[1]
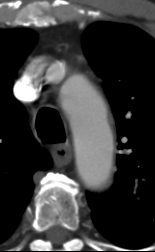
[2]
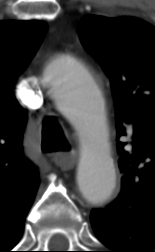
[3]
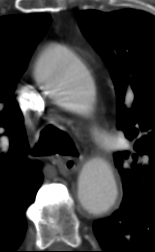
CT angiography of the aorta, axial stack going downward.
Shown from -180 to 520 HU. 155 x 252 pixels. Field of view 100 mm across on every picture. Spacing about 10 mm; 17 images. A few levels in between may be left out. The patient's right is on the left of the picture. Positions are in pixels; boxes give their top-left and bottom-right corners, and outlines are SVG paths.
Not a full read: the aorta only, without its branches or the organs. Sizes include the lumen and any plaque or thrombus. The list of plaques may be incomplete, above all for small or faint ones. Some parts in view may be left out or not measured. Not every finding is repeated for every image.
Image 1. Aortic arch x1=67 y1=77 x2=112 y2=184: no aneurysm, dissection or stenosis, cut lengthwise, about 24 mm wide.
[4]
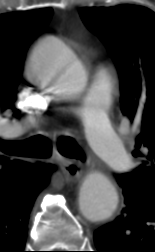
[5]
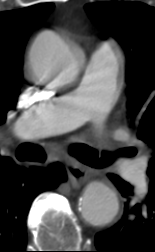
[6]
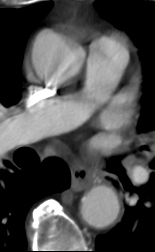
Image 6. Ascending aorta x1=30 y1=28 x2=84 y2=87: single lumen, without dissection or stenosis; this cut does not show the true width, short axis about 34 mm (oblique cut). Descending aorta x1=77 y1=183 x2=123 y2=229: no aneurysm, dissection or stenosis, diameter about 30 mm. Patent lumen: (x=100, y=207). Non-calcified wall material: (x=86, y=192), around most of the circumference.
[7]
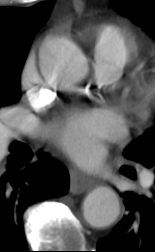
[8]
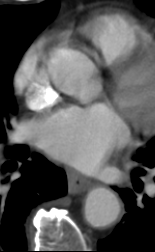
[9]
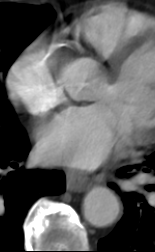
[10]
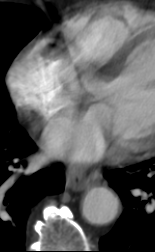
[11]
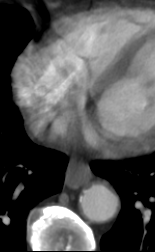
Image 8. Descending aorta x1=79 y1=183 x2=124 y2=229: single lumen, without aneurysm or stenosis, measuring 30 by 30 mm. Patent lumen: (x=101, y=208). Non-calcified wall material: (x=84, y=197), nearly circumferential.
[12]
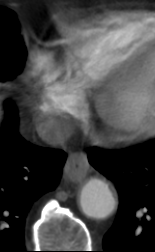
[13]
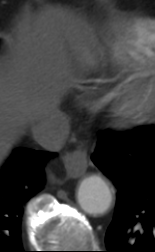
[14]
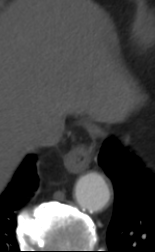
Image 12. Descending aorta x1=79 y1=180 x2=118 y2=220: single lumen, without aneurysm or stenosis, about 26 mm across. Patent lumen: (x=97, y=200).
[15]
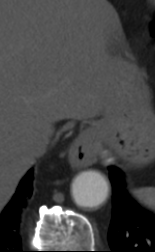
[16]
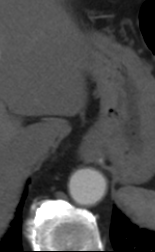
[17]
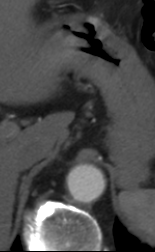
Image 16. Aorta x1=71 y1=170 x2=103 y2=202: no aneurysm, dissection or stenosis, about 22 mm across.
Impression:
Mild dilatation of the descending aorta, seen on image 5. No dissection or stenosis on these images. Atherosclerosis, with non-calcified plaque or thrombus.